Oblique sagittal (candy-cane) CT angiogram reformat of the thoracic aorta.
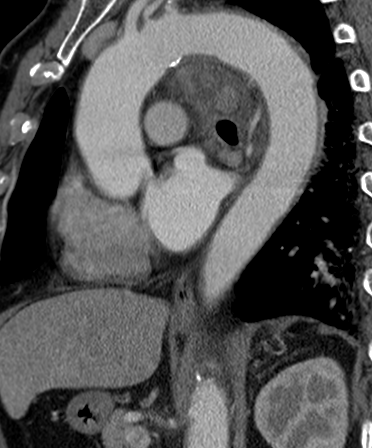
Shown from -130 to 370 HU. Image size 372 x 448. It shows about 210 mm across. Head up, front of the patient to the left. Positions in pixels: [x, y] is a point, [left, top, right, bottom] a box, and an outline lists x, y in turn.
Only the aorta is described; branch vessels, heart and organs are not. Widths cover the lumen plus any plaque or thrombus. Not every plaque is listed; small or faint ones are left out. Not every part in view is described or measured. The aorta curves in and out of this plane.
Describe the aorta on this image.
Aorta from the ascending part to the descending thoracic part: [76, 5, 325, 301]
- finding: no dissection or stenosis seen; the true width is hard to judge on this cut
- size: greatest width here about 34 mm
- non-calcified wall material: [293, 203]; outline [317, 138, 323, 138, 321, 143, 323, 147, 320, 148, 318, 163, 312, 166, 312, 174, 309, 175, 304, 188, 298, 189, 310, 166, 313, 154, 316, 152]; outline [316, 104, 324, 104, 325, 106, 325, 122, 323, 123, 322, 133, 317, 133]
- calcified plaque: [173, 64]
Aorta from the descending thoracic part to the diaphragm: outline [197, 376, 212, 380, 225, 397, 226, 418, 228, 419, 226, 430, 227, 447, 188, 447, 187, 445, 190, 430, 188, 428, 191, 427, 186, 423, 189, 418, 187, 415, 188, 409, 191, 404, 192, 393, 201, 384, 196, 379]
- finding: no aneurysm, dissection or stenosis
- size: only partly in this plane